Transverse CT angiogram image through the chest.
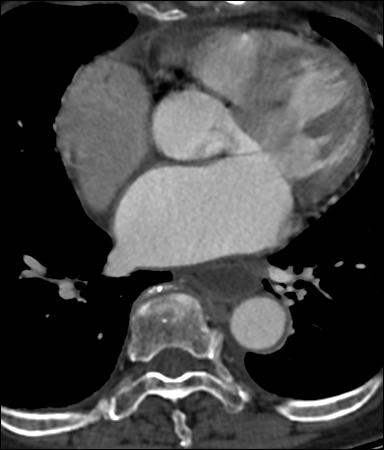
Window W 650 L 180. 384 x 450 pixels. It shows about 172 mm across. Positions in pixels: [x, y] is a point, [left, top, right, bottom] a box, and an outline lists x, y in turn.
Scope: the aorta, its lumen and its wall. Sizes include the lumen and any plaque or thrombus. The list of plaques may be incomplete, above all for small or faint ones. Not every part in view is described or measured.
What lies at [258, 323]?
Contrast-filled lumen of the descending thoracic aorta.
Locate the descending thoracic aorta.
[233, 299, 288, 351].
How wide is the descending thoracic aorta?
26 x 24 mm.
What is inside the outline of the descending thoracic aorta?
Contrast-filled lumen: near 260 HU. Non-calcified plaque or thrombus: outline [282, 333, 285, 333, 282, 343, 275, 350, 268, 350], on the left posterior side, near 60 HU.
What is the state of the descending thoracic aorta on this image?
No aneurysm, dissection or stenosis.